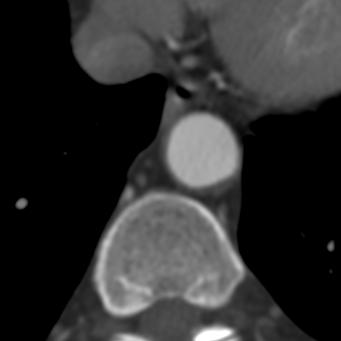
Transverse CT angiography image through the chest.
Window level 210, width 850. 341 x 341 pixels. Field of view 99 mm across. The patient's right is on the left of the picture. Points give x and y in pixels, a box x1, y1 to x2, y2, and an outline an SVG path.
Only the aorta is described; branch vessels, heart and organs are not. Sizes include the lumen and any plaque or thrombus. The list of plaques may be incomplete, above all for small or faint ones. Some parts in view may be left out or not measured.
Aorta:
Descending thoracic aorta x1=167 y1=115 x2=237 y2=186: single lumen, without aneurysm or stenosis, measuring 22 by 21 mm.
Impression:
No aneurysm, dissection or stenosis here.